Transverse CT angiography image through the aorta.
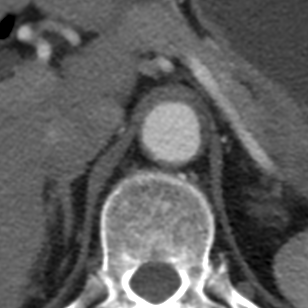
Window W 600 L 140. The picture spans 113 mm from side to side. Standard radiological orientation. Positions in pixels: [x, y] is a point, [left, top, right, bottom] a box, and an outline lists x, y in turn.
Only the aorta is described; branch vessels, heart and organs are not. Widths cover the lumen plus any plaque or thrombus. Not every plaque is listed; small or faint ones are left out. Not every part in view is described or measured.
FINDINGS
Aorta outline [165, 95, 187, 97, 209, 119, 209, 141, 205, 149, 186, 164, 165, 164, 157, 160, 146, 150, 139, 136, 142, 113, 150, 103]: mildly dilated, 27 x 26 mm. Contrast-filled lumen: outline [161, 103, 186, 104, 196, 117, 198, 147, 187, 160, 168, 162, 157, 158, 142, 141, 144, 120], about 250 HU. Non-calcified plaque or thrombus: outline [165, 95, 187, 97, 205, 112, 209, 119, 209, 141, 200, 154, 196, 152, 201, 141, 199, 123, 186, 103, 161, 102, 149, 112, 145, 110, 150, 103], along the left anterior wall.
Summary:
Mild dilatation of the aorta. Atherosclerosis, with non-calcified plaque or thrombus.